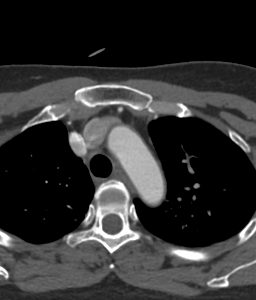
Axial CT angiography image of the upper chest.
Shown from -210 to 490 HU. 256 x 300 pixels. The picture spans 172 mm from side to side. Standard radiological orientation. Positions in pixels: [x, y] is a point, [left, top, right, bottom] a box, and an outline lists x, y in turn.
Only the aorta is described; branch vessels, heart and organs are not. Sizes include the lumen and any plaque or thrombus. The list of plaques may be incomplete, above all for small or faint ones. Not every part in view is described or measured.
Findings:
Aortic arch outline [118, 126, 126, 127, 135, 133, 155, 161, 163, 186, 162, 195, 156, 202, 148, 202, 142, 197, 119, 159, 109, 147, 109, 135, 111, 131]: normal, seen along its length, about 20 mm in width. Contrast-filled lumen: near 280 HU.
Conclusion:
Normal aorta here.